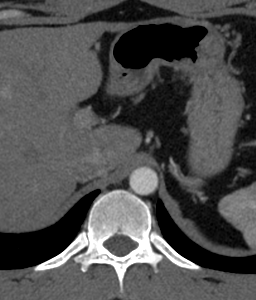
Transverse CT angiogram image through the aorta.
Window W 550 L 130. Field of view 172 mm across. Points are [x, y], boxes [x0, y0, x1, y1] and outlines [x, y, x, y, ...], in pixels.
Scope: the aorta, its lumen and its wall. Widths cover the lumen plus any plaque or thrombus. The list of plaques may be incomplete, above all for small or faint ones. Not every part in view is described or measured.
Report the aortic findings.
[{"segment": "aorta", "location": "outline [140, 168, 149, 169, 156, 176, 156, 185, 147, 193, 136, 192, 130, 184, 132, 174]", "finding": "unremarkable", "size": "about 18 mm across"}]